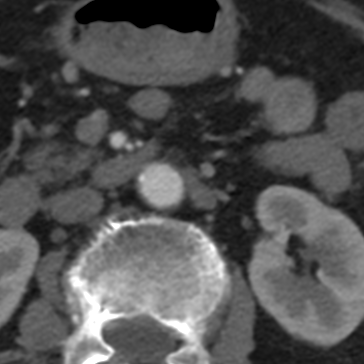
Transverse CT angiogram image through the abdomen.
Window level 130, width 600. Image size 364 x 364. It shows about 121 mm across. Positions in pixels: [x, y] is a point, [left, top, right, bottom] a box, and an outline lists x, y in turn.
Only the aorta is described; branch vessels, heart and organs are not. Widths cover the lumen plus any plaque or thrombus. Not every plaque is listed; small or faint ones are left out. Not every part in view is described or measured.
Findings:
Abdominal aorta outline [150, 165, 169, 165, 183, 179, 185, 194, 173, 210, 152, 210, 138, 198, 138, 177]: single lumen, without aneurysm or stenosis, diameter about 16 mm. Patent lumen: outline [150, 165, 168, 165, 181, 177, 183, 190, 175, 204, 156, 206, 140, 192, 140, 175], near 230 HU.
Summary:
No aneurysm, dissection or stenosis here.